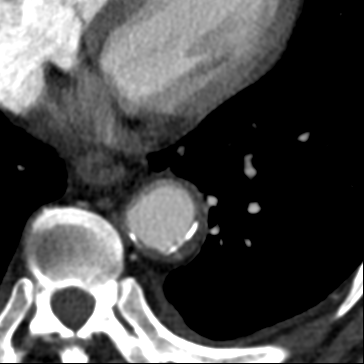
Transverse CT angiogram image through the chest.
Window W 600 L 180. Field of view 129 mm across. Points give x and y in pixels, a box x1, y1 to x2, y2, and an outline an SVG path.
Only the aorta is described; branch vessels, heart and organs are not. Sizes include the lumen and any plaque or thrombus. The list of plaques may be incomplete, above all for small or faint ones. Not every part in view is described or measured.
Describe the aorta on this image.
Descending thoracic aorta x1=124 y1=175 x2=206 y2=263: non-enhancing thickening of the wall, about 30 mm across. Contrast-filled lumen: outline M165 185L187 194L193 204V220L175 244L165 248L147 246L129 232L127 212L141 196Z, taking 55% of the vessel's area. Wall thickening: (x=145, y=188). Wall calcification: (x=132, y=236), along the right posterior wall; (x=191, y=232), on the left posterior side.